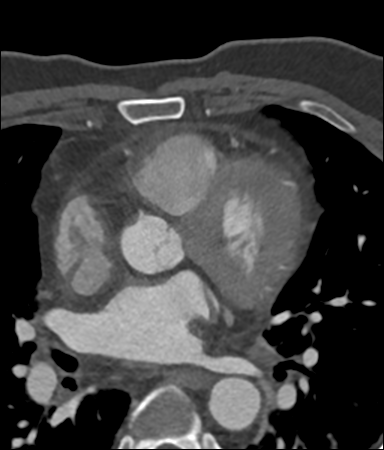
Axial CT angiogram image of the chest.
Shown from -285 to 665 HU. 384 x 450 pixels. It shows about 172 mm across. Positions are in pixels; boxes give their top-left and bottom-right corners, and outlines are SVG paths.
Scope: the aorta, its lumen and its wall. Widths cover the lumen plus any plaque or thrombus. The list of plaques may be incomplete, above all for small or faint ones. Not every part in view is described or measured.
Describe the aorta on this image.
Proximal ascending aorta x1=120 y1=215 x2=183 y2=273: single lumen, without aneurysm or stenosis, diameter about 27 mm. Lumen: near 350 HU.
Descending thoracic aorta x1=209 y1=377 x2=260 y2=429: no aneurysm, dissection or stenosis, measuring 24 by 23 mm.